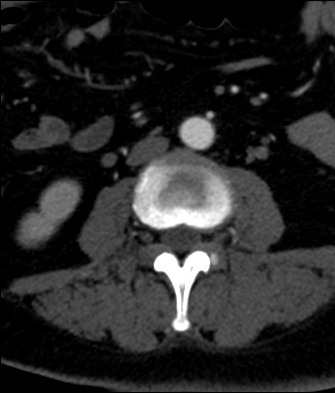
Axial CT angiogram image of the abdomen.
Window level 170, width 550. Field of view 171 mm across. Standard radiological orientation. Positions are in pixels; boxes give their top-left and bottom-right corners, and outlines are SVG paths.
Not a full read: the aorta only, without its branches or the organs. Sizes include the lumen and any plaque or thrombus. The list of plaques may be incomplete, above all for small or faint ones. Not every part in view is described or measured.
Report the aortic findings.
Abdominal aorta: x1=181 y1=118 x2=213 y2=148
- finding: not aneurysmal, dissected or narrowed
- size: measuring 17 by 16 mm